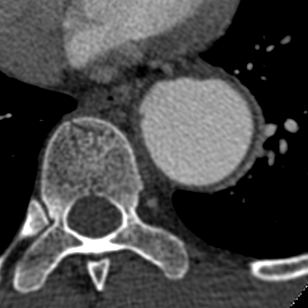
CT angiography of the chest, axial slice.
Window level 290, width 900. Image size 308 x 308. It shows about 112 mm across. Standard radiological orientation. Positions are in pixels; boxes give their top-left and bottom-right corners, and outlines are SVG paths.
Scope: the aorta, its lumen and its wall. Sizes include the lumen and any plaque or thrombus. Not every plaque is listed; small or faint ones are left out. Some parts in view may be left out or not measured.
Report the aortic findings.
Descending thoracic aorta x1=138 y1=73 x2=251 y2=183: aneurysmal, 42 x 40 mm. Contrast-filled lumen: about 400 HU. Non-calcified plaque or thrombus: (x=197, y=76), on the anterior side, about 70 HU.